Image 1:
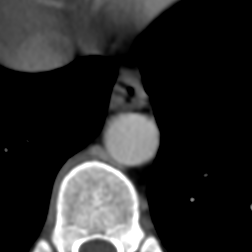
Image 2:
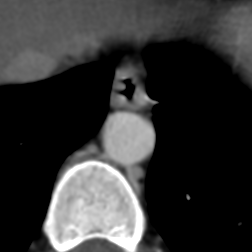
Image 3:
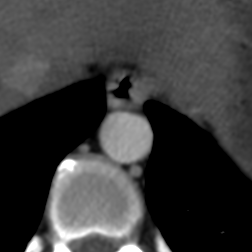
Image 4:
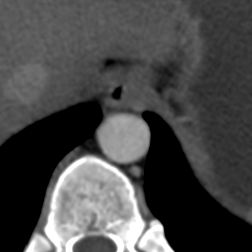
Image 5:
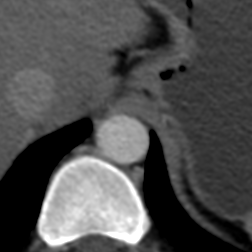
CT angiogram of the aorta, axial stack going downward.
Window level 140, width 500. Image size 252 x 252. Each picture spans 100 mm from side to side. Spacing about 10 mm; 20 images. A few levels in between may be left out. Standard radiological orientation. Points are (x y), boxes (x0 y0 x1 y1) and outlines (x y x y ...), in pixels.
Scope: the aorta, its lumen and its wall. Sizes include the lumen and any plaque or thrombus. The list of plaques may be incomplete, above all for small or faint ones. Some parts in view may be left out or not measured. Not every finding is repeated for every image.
Image 2. Descending thoracic aorta (104 111 154 166): normal, diameter about 21 mm.
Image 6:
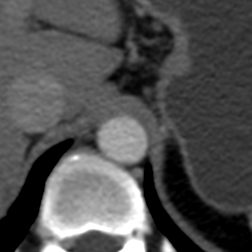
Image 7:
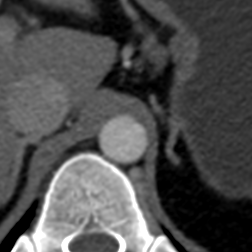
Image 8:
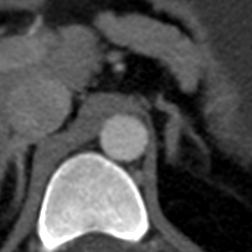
Image 6. Aorta (99 116 147 162): normal, diameter about 19 mm.
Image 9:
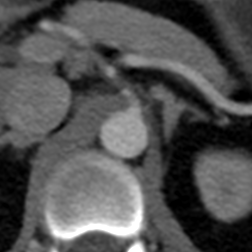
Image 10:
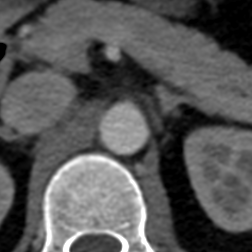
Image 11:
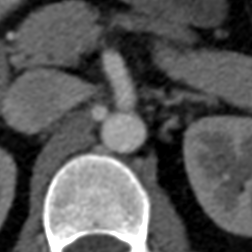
Image 9. Aorta (101 106 147 157): normal, measuring 20 by 18 mm.
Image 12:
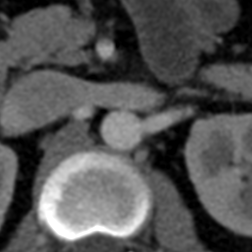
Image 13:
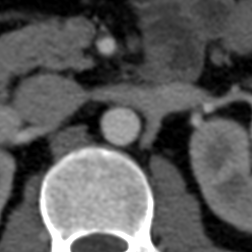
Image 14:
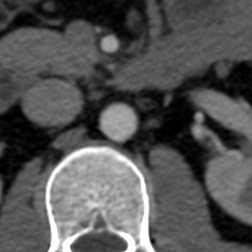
Image 14. Abdominal aorta (101 106 135 140): normal, measuring 14 by 14 mm.
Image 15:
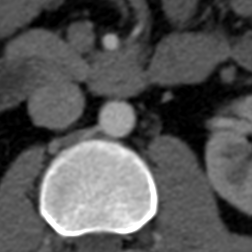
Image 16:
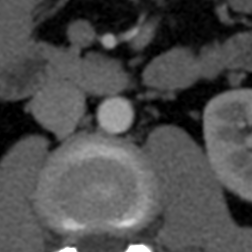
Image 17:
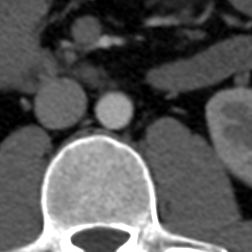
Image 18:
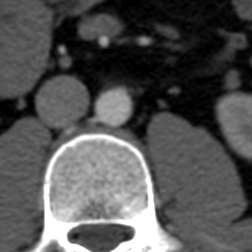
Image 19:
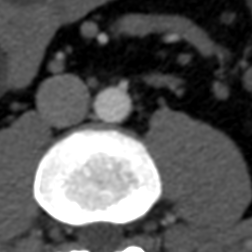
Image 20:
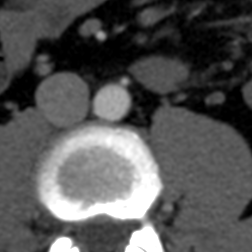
Image 18. Abdominal aorta (96 91 130 125): unremarkable, diameter about 14 mm.
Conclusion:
Normal aorta on these images.